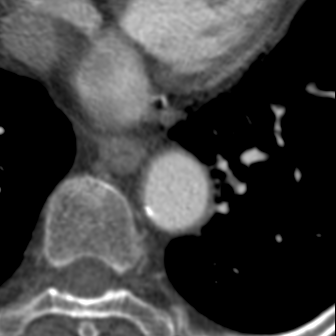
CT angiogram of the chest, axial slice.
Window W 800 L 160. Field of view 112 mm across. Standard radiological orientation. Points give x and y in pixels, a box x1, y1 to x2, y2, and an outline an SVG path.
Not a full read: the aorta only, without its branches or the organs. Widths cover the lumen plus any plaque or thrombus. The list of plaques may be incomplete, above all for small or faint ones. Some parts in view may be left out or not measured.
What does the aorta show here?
Descending thoracic aorta: x1=141 y1=153 x2=210 y2=230
- finding: not aneurysmal, dissected or narrowed
- size: about 23 mm wide, cut at a slant
- calcified plaque: (x=149, y=210), along the right wall